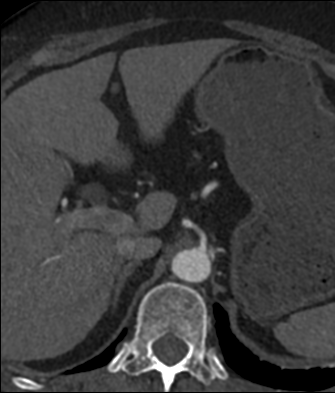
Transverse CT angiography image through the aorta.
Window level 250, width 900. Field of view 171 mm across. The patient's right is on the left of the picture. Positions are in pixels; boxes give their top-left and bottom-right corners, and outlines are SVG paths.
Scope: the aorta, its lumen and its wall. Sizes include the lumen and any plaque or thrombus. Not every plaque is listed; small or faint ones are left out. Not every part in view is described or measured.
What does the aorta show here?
Aorta x1=172 y1=248 x2=210 y2=281: not aneurysmal, dissected or narrowed, 21 x 17 mm.